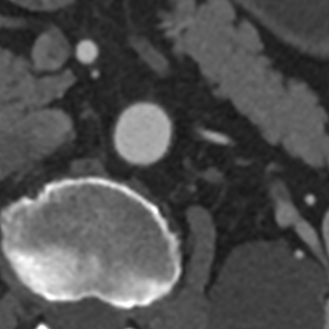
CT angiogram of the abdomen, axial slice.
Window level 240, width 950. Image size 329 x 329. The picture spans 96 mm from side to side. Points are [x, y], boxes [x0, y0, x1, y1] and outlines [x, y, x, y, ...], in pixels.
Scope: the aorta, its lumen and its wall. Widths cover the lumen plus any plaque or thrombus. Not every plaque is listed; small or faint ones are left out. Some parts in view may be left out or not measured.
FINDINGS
Abdominal aorta [116, 104, 168, 161]: single lumen, without aneurysm or stenosis, diameter about 16 mm. Patent lumen: near 380 HU.
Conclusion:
No aneurysm, dissection or stenosis here.